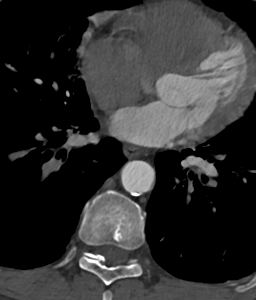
CT angiogram of the chest, axial slice.
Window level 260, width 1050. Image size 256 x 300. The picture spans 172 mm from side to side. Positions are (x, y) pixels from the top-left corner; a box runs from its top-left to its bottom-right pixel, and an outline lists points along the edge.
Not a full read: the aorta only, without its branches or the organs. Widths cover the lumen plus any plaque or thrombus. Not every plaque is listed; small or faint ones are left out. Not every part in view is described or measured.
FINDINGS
Descending aorta (121, 160)-(154, 195): single lumen, without aneurysm or stenosis, diameter about 23 mm. Wall calcification: (134, 194), along the posterior wall.
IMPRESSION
No aneurysm, dissection or stenosis here. Calcified plaque.